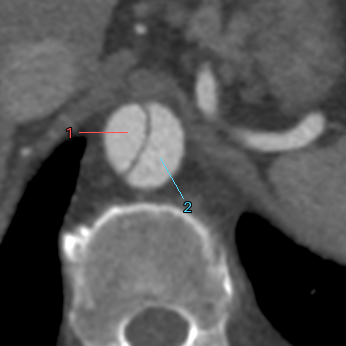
Transverse CT angiogram image through the aorta.
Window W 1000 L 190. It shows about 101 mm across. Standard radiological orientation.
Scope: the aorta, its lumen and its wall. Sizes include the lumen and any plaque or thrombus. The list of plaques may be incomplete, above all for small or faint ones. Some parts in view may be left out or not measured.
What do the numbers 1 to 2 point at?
1. True lumen of the aorta.
2. False lumen of the aorta.
Dissection of the aorta.